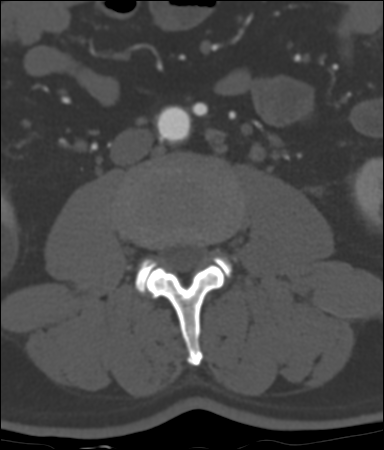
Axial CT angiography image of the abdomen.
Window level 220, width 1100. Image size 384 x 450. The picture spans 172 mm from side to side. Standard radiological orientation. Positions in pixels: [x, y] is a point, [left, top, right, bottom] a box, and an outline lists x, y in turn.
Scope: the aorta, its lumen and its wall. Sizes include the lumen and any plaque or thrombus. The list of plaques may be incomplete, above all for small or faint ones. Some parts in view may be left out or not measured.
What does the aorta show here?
Abdominal aorta: [158, 108, 189, 140]
- finding: not aneurysmal, dissected or narrowed
- size: measuring 15 by 14 mm
- patent lumen: near 430 HU